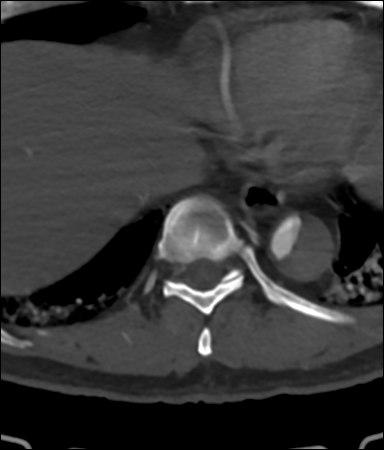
Axial CT angiography image of the chest.
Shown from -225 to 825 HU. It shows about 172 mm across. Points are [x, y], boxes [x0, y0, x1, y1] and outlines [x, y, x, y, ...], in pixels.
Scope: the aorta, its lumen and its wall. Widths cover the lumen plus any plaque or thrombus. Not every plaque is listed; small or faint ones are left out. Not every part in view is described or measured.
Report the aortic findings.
Descending aorta outline [297, 213, 317, 218, 329, 231, 332, 242, 327, 262, 317, 272, 304, 276, 284, 272, 273, 261, 269, 248, 273, 228, 283, 218]: dissected, with a true and a false lumen, measuring 28 by 28 mm. True lumen: outline [297, 213, 301, 213, 301, 216, 290, 251, 274, 262, 269, 248, 273, 228, 283, 218], along the right anterior wall. False lumen: outline [303, 215, 314, 216, 327, 228, 332, 248, 327, 262, 317, 272, 297, 276, 284, 272, 277, 263, 291, 251], on the left posterior side, about 80 HU.